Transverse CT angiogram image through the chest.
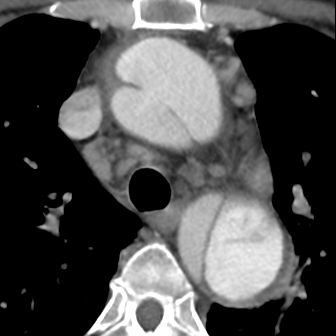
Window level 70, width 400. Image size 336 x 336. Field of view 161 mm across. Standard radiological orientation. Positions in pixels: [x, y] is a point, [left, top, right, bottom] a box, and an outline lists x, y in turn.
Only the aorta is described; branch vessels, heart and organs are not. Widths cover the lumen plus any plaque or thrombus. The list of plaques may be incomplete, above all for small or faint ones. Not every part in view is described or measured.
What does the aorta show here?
Ascending aorta [110, 37, 221, 148]: dissected, with a true and a false lumen, about 50 mm wide, cut at a slant. True lumen: [140, 116], on the right posterior side. False lumen: [188, 94], on the left side, near 180 HU.
Descending thoracic aorta [178, 195, 282, 305]: dissected and aneurysmal, 56 x 48 mm. True lumen: [195, 226], along the right anterior wall, about 160 HU. False lumen: outline [229, 197, 242, 199, 244, 202, 256, 201, 276, 222, 282, 234, 282, 263, 278, 273, 267, 287, 240, 301, 238, 305, 232, 305, 226, 298, 215, 293, 204, 275, 203, 260, 212, 241, 213, 221, 217, 218, 223, 201], on the left side, about 210 HU.
Stanford type A dissection, since it involves the ascending aorta.